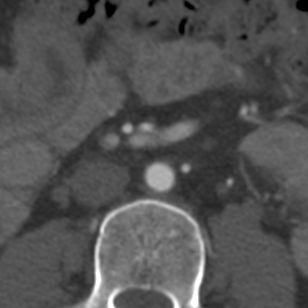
CT angiography of the abdomen, axial slice.
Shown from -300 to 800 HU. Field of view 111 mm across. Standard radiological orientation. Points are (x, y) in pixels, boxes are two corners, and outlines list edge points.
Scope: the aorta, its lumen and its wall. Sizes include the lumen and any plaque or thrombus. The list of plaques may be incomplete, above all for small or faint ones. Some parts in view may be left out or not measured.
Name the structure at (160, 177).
Patent lumen of the abdominal aorta.
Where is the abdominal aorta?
(147, 164)-(172, 191).
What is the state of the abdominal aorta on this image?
Unremarkable.
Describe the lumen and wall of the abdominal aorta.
Patent lumen: about 450 HU.
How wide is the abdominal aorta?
About 10 mm across.